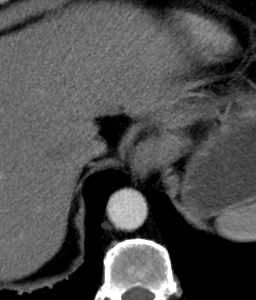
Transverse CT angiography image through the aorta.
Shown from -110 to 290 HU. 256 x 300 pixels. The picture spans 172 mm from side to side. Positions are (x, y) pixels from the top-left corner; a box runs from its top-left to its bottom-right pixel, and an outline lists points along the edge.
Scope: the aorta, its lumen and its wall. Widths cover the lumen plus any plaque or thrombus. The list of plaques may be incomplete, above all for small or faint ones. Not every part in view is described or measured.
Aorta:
Aorta outline (121, 190) (132, 190) (136, 192) (145, 203) (144, 218) (136, 227) (126, 228) (117, 226) (109, 215) (109, 201): single lumen, without aneurysm or stenosis, 27 x 25 mm.
IMPRESSION
No aneurysm, dissection or stenosis here.